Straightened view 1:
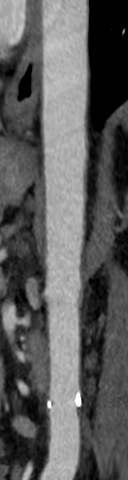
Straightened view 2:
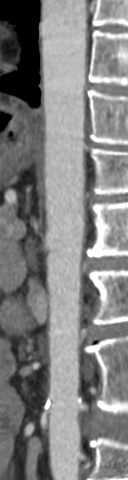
CT angiography: the aorta straightened along its center line, two perpendicular views.
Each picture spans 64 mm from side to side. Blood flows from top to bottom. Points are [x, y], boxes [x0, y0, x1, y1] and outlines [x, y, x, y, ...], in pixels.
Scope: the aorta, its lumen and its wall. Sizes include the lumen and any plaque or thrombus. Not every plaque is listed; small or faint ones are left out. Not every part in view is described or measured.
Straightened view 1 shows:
Aorta from the descending thoracic part to the abdominal part outline [43, 0, 86, 0, 85, 150, 76, 309, 77, 386, 82, 401, 76, 414, 80, 416, 77, 459, 71, 479, 43, 474, 50, 460, 52, 432, 51, 424, 42, 418, 50, 410, 46, 394, 52, 376, 50, 303, 45, 293, 49, 273]: not aneurysmal, dissected or narrowed, greatest width here about 22 mm. Non-calcified plaque or thrombus: [47, 418]. Wall calcification: [49, 403]; [78, 401].
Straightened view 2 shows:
Aorta from the descending thoracic part to the abdominal part outline [44, 0, 84, 0, 85, 9, 83, 228, 76, 348, 81, 391, 77, 409, 83, 412, 77, 417, 83, 422, 77, 425, 77, 479, 54, 477, 50, 418, 44, 407, 52, 365]: single lumen, without aneurysm or stenosis, up to about 21 mm wide on this picture. Non-calcified plaque or thrombus: [80, 421]. Wall calcification: [47, 405].
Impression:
No aneurysm, dissection or stenosis here. Atherosclerosis, with calcified plaque and non-calcified plaque or thrombus.